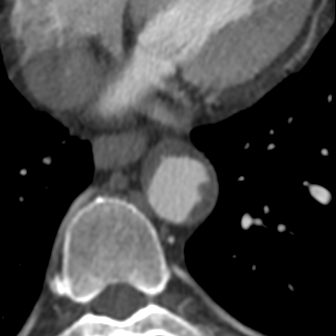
CT angiogram of the chest, axial slice.
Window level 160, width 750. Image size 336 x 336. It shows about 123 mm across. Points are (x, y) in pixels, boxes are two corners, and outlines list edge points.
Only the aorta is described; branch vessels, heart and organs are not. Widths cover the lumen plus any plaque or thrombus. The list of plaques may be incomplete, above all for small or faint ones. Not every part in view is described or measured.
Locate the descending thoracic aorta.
(144, 145)-(214, 224).
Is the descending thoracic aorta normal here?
Single lumen, without aneurysm or stenosis.
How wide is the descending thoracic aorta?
30 x 26 mm.
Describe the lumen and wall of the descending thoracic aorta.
Patent lumen: (177, 187), about 280 HU. Non-calcified wall material: (177, 151), along the anterior wall; (205, 206), on the left posterior side.